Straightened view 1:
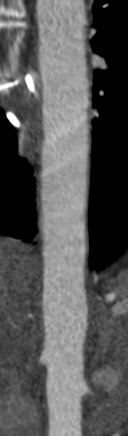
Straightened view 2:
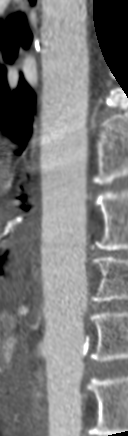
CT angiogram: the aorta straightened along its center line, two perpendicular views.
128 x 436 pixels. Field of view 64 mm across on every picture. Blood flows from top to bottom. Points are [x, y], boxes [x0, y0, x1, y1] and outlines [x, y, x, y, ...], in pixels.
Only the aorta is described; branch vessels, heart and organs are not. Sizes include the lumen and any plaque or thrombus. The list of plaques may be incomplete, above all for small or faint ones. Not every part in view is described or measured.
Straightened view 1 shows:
Aorta from the descending thoracic part to the abdominal part [32, 0, 96, 435]: no aneurysm, dissection or stenosis, greatest width here about 27 mm. Non-calcified wall material: outline [45, 403, 49, 411, 49, 435, 44, 435, 43, 429]; [83, 410]; outline [83, 0, 92, 0, 94, 18, 94, 23, 88, 27, 91, 29, 94, 42, 89, 52, 91, 67, 96, 76, 90, 79, 86, 77, 84, 57, 83, 27, 87, 22, 84, 16].
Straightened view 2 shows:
Aorta from the descending thoracic part to the abdominal part [36, 0, 94, 435]: single lumen, without aneurysm or stenosis, up to about 28 mm wide on this picture. Non-calcified wall material: [39, 19]; [89, 25]. Wall calcification: [86, 347].
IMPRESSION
No aneurysm, dissection or stenosis here. Atherosclerosis, with calcified and non-calcified wall material.